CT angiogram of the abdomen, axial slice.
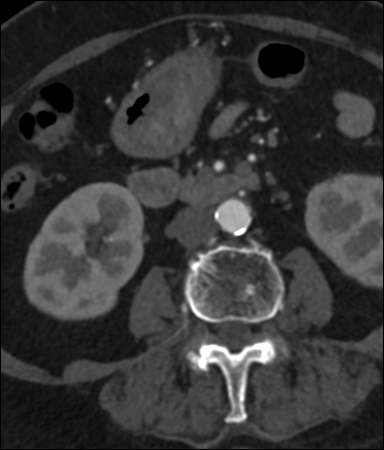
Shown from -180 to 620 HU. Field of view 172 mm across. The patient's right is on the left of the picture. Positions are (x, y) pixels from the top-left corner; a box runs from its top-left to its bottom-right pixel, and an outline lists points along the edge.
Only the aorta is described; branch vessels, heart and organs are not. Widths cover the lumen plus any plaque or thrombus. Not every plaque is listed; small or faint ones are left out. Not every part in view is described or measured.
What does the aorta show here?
Abdominal aorta outline (228, 200) (238, 200) (249, 210) (249, 223) (241, 234) (232, 234) (213, 219) (216, 209): single lumen, without aneurysm or stenosis, measuring 17 by 15 mm. Lumen: outline (228, 200) (238, 200) (248, 209) (246, 220) (232, 231) (225, 230) (219, 224) (222, 203). Calcified plaque: (216, 215), on the right side; (241, 231), on the left posterior side.